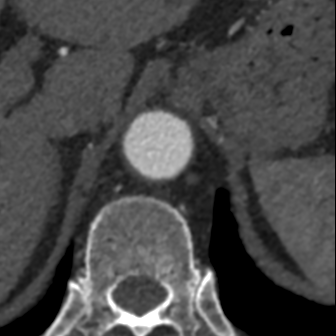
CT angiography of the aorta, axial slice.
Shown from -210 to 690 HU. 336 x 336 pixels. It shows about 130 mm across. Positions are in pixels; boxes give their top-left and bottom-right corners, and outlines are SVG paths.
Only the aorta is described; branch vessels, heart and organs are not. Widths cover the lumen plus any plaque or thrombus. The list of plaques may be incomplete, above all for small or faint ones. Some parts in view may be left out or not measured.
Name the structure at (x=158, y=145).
Contrast-filled lumen of the aorta.
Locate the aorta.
x1=125 y1=113 x2=191 y2=177.
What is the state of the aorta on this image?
No aneurysm, dissection or stenosis.
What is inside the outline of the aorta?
Contrast-filled lumen: near 410 HU.
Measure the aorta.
Diameter about 26 mm.